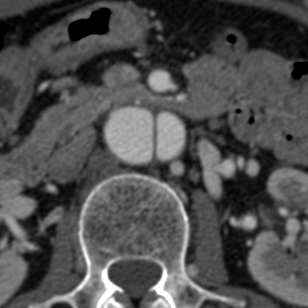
CT angiography of the abdomen, axial slice.
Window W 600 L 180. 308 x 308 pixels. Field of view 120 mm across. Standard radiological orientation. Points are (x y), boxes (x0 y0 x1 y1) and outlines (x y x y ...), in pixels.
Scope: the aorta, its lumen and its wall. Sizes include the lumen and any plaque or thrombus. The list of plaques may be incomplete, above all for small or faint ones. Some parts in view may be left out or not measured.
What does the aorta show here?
Abdominal aorta outline (132 99 139 99 151 113 170 113 182 123 184 143 177 155 132 163 118 158 109 149 104 137 109 115): dissection, with two lumens, measuring 32 by 23 mm. True lumen: outline (159 113 173 114 184 128 184 143 179 153 172 158 158 158 156 155), along the left wall, about 280 HU. False lumen: (130 134), on the right side, about 270 HU.